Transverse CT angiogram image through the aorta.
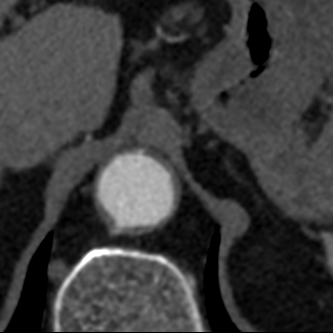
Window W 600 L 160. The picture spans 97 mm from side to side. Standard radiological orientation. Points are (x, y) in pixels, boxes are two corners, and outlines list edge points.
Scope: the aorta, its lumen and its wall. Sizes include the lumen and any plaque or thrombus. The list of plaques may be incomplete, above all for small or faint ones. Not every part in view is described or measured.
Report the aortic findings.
Aorta (94, 149)-(174, 229): not aneurysmal, dissected or narrowed, diameter about 23 mm. Patent lumen: outline (137, 155) (150, 158) (167, 173) (169, 207) (154, 222) (118, 224) (101, 198) (101, 179) (118, 158), near 270 HU.